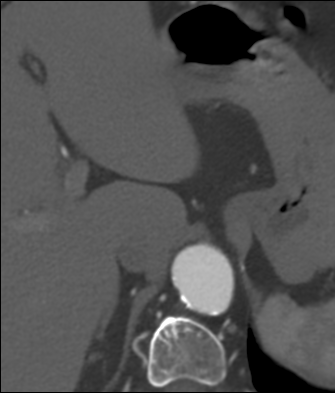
CT angiography of the chest, axial slice.
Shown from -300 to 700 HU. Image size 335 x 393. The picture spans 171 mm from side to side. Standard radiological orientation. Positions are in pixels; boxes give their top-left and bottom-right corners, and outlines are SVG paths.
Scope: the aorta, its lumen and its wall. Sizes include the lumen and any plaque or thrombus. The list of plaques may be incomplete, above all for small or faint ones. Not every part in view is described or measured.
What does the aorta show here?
Descending aorta outline M194 246L218 249L226 257L231 267V297L219 315H207L205 312L193 311L181 299L178 287L174 283L173 267L177 257Z: mildly dilated, diameter about 34 mm. Wall calcification: (x=183, y=298), along the right posterior wall; (x=215, y=312), along the posterior wall.